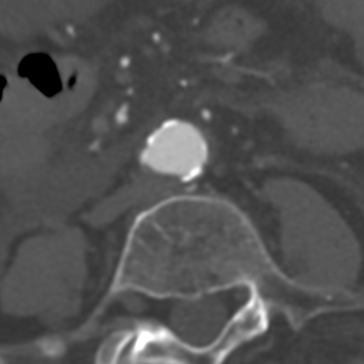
Transverse CT angiography image through the abdomen.
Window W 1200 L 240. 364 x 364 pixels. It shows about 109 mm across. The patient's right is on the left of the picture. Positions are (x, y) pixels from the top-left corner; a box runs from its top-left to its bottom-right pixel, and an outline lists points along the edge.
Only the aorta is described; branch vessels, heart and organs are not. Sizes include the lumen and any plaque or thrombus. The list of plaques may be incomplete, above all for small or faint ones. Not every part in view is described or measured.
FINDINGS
Abdominal aorta outline (168, 119) (189, 123) (210, 144) (212, 160) (196, 180) (173, 187) (152, 187) (141, 173) (143, 151) (148, 139): not aneurysmal, dissected or narrowed, about 19 mm wide, cut at a slant. Contrast-filled lumen: outline (184, 123) (201, 135) (203, 161) (183, 175) (151, 167) (152, 149) (159, 137). Non-calcified plaque or thrombus: (158, 179), on the right posterior side, about 50 HU. Wall calcification: (151, 140), along the right anterior wall; (194, 172), on the left posterior side.
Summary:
No aneurysm, dissection or stenosis here. Atherosclerosis, with calcified plaque and non-calcified plaque or thrombus.